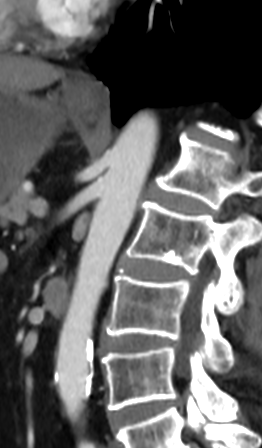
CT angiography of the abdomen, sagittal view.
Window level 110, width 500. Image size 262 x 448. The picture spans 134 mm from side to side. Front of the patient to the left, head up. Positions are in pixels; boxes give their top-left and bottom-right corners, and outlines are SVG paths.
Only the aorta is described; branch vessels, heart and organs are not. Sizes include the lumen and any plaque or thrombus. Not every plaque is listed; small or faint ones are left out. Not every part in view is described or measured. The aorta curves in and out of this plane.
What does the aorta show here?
Aorta from the diaphragm to the abdominal part outline M141 113L154 118L157 138L136 209L93 312L90 338L94 358L86 405L90 413L78 421L58 406L64 402L52 383L56 372L53 351L59 350L106 153L131 118Z: single lumen, without aneurysm or stenosis, greatest width here about 22 mm. Non-calcified wall material: (x=62, y=408); outline M84 400L88 402L87 413L84 415L83 421H78L77 417L84 406Z. Wall calcification: (x=56, y=376); (x=90, y=346).